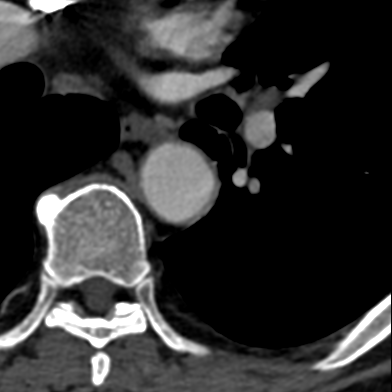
Transverse CT angiogram image through the chest.
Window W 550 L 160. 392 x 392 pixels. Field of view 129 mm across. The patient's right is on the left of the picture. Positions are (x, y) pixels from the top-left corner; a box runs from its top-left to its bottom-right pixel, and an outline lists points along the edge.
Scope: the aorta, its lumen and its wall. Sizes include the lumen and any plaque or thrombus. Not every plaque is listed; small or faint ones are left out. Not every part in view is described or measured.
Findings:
Descending thoracic aorta (142, 144)-(214, 220): not aneurysmal, dissected or narrowed, 26 x 23 mm.
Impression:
No aneurysm, dissection or stenosis here.